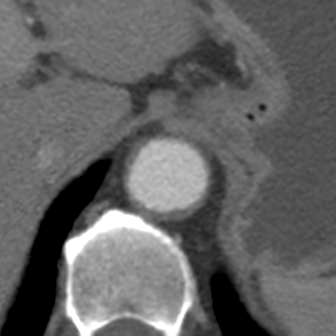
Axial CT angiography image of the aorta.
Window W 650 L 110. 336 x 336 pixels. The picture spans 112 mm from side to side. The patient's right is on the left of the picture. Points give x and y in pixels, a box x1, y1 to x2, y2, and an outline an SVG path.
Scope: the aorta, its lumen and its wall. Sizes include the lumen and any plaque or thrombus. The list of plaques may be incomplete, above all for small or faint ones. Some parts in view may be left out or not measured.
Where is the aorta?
Outline M151 141H176L201 158L205 185L186 206L168 210L147 208L131 192V167Z.
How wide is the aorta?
About 24 mm across.
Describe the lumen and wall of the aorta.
Lumen: about 240 HU.
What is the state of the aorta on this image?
Single lumen, without aneurysm or stenosis.